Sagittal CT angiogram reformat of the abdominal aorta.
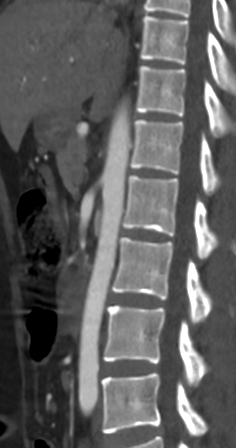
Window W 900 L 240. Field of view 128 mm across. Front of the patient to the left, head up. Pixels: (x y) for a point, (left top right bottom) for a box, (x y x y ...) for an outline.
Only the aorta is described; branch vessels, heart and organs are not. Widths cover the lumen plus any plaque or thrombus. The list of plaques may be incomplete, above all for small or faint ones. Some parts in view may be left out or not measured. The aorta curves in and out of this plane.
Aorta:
Abdominal aorta outline (118 115 126 115 128 142 130 144 127 148 127 161 123 176 122 211 118 224 113 267 110 271 97 332 96 402 93 406 81 406 79 401 79 369 82 323 87 292 99 247 103 213 101 179 107 161 112 127): normal, only partly in this plane.
Conclusion:
Normal aorta here.